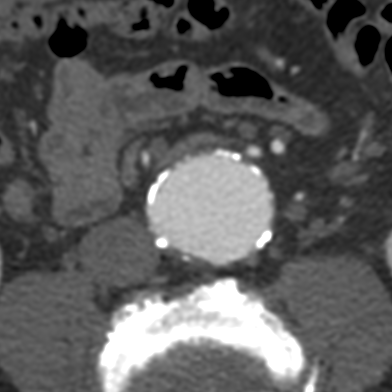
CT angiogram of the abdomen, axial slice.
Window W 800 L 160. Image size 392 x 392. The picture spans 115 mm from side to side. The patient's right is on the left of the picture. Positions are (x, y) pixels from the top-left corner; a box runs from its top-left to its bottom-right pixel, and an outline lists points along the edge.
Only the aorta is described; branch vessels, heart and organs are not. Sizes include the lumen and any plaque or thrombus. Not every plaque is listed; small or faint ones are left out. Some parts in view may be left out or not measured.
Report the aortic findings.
Abdominal aorta (147, 149)-(273, 264): aneurysmal, 38 x 34 mm. Non-calcified plaque or thrombus: (176, 255), on the right posterior side. Wall calcification: (153, 190), along the right wall; (161, 243), along the right posterior wall; (236, 156), on the anterior side; (255, 170), on the left anterior side; (266, 236), on the left posterior side.